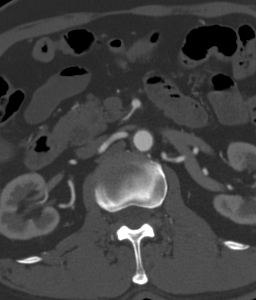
CT angiography of the abdomen, axial slice.
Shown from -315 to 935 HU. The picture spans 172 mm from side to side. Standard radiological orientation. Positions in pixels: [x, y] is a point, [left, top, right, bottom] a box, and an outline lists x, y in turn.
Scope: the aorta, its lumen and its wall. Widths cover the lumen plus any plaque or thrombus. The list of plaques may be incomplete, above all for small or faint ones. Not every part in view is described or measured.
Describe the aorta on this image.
Abdominal aorta [131, 131, 152, 151]: single lumen, without aneurysm or stenosis, measuring 15 by 14 mm.